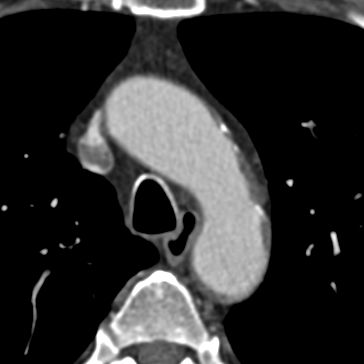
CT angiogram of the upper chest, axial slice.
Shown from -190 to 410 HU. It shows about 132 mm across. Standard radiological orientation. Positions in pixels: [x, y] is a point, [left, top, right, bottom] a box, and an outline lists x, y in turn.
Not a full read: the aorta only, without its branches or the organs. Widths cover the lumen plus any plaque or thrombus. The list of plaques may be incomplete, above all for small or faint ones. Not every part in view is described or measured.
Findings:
Aortic arch outline [133, 78, 165, 81, 195, 96, 217, 115, 225, 126, 228, 139, 238, 149, 258, 194, 269, 239, 264, 266, 256, 282, 245, 293, 214, 299, 200, 285, 194, 274, 194, 247, 205, 221, 200, 200, 188, 186, 143, 162, 109, 132, 107, 101, 117, 87]: no aneurysm, dissection or stenosis, cut lengthwise, about 30 mm wide. Contrast-filled lumen: about 240 HU. Non-calcified plaque or thrombus: [213, 294]; [252, 190]; [264, 234]. Calcified plaque: [223, 128].
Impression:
No aneurysm, dissection or stenosis here. Atherosclerosis, with calcified and non-calcified wall material.